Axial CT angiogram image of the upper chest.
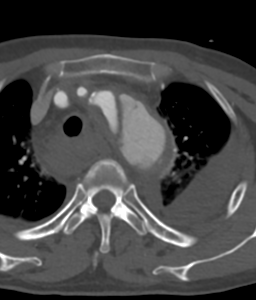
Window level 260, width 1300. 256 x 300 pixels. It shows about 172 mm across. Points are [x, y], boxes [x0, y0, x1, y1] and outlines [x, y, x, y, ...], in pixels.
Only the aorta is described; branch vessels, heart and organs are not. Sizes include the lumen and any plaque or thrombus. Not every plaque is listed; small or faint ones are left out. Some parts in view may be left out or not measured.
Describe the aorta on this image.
Aortic arch outline [79, 87, 109, 87, 135, 95, 146, 106, 159, 114, 169, 130, 172, 143, 169, 161, 160, 173, 141, 173, 121, 161, 110, 146, 103, 131, 76, 97, 76, 91]: dissection, seen along its length, about 39 mm in width. True lumen: outline [100, 90, 109, 90, 112, 92, 110, 101, 113, 104, 117, 122, 115, 133, 110, 129, 101, 108, 95, 104, 88, 103, 88, 98, 91, 93], near 550 HU. False lumen: outline [120, 94, 126, 94, 141, 102, 148, 113, 164, 130, 165, 142, 163, 150, 157, 160, 148, 168, 141, 168, 137, 164, 131, 164, 125, 158, 121, 139, 122, 104, 119, 99], about 360 HU. Non-calcified plaque or thrombus: [99, 118], near 70 HU.